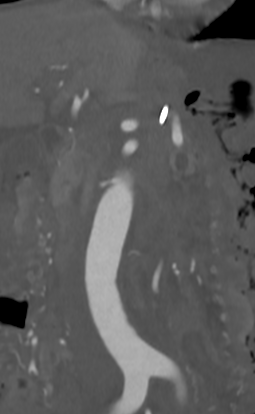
Coronal CT angiogram reformat of the abdominal aorta.
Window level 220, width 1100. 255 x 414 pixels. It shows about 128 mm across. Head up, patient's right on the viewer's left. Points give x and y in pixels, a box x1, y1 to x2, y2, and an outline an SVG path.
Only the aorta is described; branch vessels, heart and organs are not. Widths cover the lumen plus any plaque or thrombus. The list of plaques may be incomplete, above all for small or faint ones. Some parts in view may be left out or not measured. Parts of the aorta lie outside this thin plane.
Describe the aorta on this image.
Abdominal aorta outline M116 177L125 180L131 194L128 227L122 241L114 279L119 302L127 324L141 341L171 361L175 368V375H125L105 344L91 311L86 286L87 249L98 205L105 193L115 184Z: not aneurysmal, dissected or narrowed, up to about 17 mm wide on this picture.